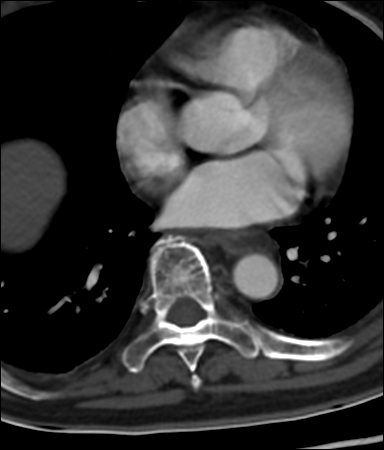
CT angiogram of the chest, axial slice.
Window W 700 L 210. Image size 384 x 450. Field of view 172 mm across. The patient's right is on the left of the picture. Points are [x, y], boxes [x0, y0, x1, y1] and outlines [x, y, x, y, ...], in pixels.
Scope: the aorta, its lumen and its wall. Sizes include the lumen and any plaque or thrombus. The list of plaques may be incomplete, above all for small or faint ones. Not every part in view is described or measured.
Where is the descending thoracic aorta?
[234, 255, 279, 297].
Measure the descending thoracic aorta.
Measuring 21 by 19 mm.
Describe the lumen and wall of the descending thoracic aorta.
Contrast-filled lumen: about 280 HU.
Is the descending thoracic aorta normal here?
No aneurysm, dissection or stenosis.